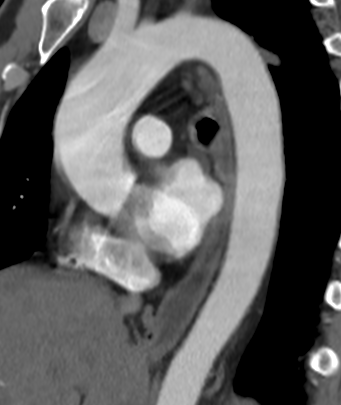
CT angiogram, oblique sagittal view along the aortic arch.
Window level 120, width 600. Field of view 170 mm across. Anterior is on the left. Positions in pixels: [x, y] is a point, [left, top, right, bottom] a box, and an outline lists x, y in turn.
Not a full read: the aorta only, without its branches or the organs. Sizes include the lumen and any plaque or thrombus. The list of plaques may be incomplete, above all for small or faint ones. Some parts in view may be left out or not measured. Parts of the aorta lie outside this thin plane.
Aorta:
Aorta from the ascending part to the diaphragm outline [186, 17, 233, 28, 259, 58, 276, 102, 280, 186, 270, 247, 256, 287, 215, 351, 194, 402, 158, 404, 173, 362, 223, 275, 234, 232, 236, 131, 221, 75, 203, 57, 183, 57, 148, 88, 122, 129, 127, 172, 58, 172, 54, 136, 67, 90, 111, 33]: no dissection or stenosis seen; the true width is hard to judge on this cut, up to about 33 mm wide on this picture.
Conclusion:
No dissection or stenosis here.